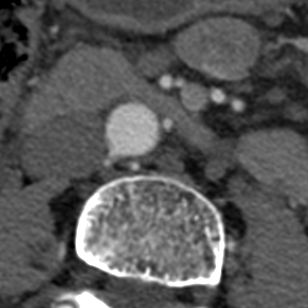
CT angiogram of the abdomen, axial slice.
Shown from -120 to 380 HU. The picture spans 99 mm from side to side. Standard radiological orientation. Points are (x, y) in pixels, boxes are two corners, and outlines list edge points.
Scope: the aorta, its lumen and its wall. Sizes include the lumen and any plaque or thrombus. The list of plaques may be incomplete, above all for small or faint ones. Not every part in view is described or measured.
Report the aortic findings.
Abdominal aorta outline (127, 103) (141, 103) (156, 116) (158, 138) (144, 154) (113, 152) (107, 143) (107, 118) (118, 105): single lumen, without aneurysm or stenosis, 18 x 17 mm. Patent lumen: about 220 HU.